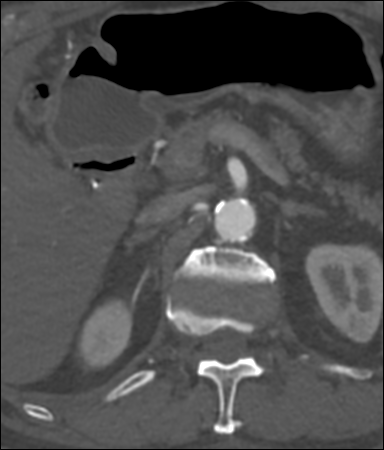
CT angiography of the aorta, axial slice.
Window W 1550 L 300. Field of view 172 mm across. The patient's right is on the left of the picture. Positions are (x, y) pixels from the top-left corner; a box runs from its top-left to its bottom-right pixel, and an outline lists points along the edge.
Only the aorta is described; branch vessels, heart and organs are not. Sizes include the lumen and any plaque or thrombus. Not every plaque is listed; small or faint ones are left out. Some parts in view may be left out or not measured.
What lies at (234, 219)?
Lumen of the aorta.
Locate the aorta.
(215, 195)-(254, 240).
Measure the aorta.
22 x 18 mm.
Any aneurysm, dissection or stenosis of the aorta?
Not aneurysmal, dissected or narrowed.
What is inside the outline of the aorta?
Lumen: outline (236, 199) (245, 207) (251, 206) (254, 224) (248, 231) (224, 239) (216, 228) (216, 213) (225, 203). Wall calcification: (218, 208), on the right anterior side; (242, 238), along the posterior wall; (243, 201), on the left anterior side.